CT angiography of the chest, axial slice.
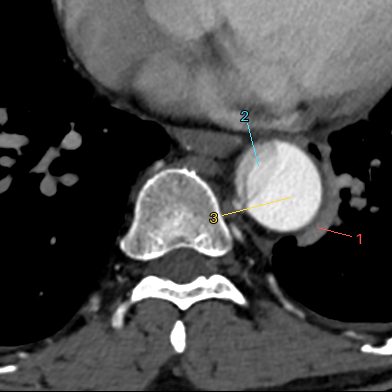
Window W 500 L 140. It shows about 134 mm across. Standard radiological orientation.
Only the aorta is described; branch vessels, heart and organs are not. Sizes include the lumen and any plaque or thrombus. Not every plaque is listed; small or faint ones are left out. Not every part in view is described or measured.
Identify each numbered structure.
1. Non-calcified plaque or thrombus in the descending aorta.
2. True lumen of the descending aorta.
3. False lumen of the descending aorta.
Dissection of the descending aorta.